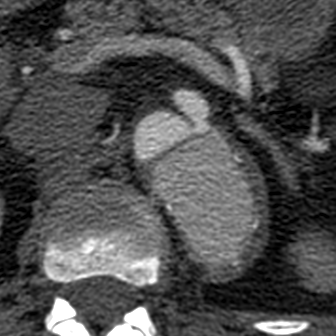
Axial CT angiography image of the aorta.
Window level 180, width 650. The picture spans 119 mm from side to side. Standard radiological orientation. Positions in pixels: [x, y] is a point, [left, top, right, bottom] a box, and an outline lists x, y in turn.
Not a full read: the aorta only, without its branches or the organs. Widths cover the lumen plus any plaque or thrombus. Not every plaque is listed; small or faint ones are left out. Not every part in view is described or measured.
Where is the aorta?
Outline [178, 91, 194, 91, 203, 98, 211, 122, 241, 144, 256, 159, 262, 171, 267, 206, 262, 248, 258, 260, 239, 277, 212, 277, 197, 266, 178, 233, 164, 220, 159, 203, 140, 177, 132, 155, 130, 137, 138, 119, 149, 110, 167, 104].
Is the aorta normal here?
Dissected, with a true and a false lumen.
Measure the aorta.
Cut lengthwise, about 38 mm wide.
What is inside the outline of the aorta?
True lumen: outline [178, 91, 194, 91, 201, 102, 207, 102, 209, 114, 205, 120, 210, 129, 205, 133, 193, 133, 149, 160, 144, 159, 144, 154, 137, 157, 134, 133, 144, 117, 156, 111, 168, 111, 180, 115, 184, 121, 191, 119, 174, 103, 173, 96]. False lumen: outline [212, 129, 230, 148, 228, 160, 241, 170, 252, 199, 252, 220, 235, 250, 239, 256, 216, 265, 208, 254, 198, 254, 171, 214, 183, 204, 164, 200, 152, 186, 158, 161, 172, 151, 186, 153, 193, 148, 189, 142], near 190 HU. Non-calcified plaque or thrombus: outline [137, 162, 153, 166, 150, 187, 140, 177]; [167, 218]; outline [222, 131, 256, 159, 267, 206, 260, 256, 243, 275, 231, 279, 212, 277, 197, 262, 210, 263, 211, 269, 222, 265, 227, 272, 236, 269, 261, 216, 254, 214, 257, 208, 243, 179, 246, 174, 236, 168, 238, 149, 231, 149].